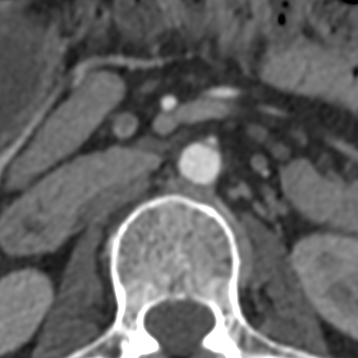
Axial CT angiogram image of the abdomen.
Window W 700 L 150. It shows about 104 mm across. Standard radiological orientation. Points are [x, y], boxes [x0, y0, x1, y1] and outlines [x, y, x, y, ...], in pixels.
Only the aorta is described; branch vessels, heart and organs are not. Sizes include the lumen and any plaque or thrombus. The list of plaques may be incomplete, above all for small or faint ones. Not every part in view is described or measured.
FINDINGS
Abdominal aorta outline [189, 146, 209, 146, 218, 155, 218, 172, 208, 184, 197, 184, 180, 172, 180, 158]: normal, diameter about 12 mm. Patent lumen: near 350 HU.
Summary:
Normal aorta here.